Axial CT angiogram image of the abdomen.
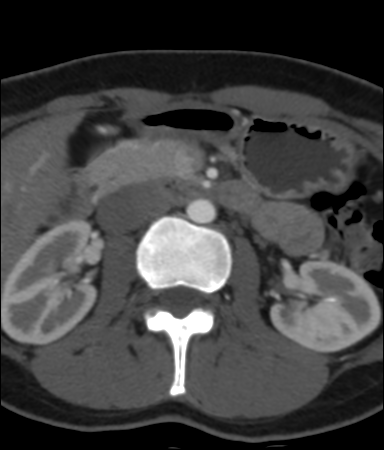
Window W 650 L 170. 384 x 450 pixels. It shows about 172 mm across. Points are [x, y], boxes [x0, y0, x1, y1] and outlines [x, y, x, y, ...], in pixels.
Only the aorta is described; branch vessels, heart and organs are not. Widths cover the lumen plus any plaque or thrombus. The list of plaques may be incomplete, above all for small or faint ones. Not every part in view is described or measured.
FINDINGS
Abdominal aorta outline [195, 201, 206, 201, 213, 208, 213, 215, 209, 221, 195, 221, 189, 215, 189, 207]: not aneurysmal, dissected or narrowed, 12 x 9 mm. Lumen: [208, 212].
Impression:
No aneurysm, dissection or stenosis here.